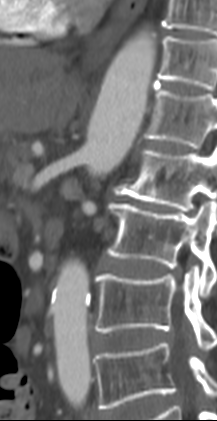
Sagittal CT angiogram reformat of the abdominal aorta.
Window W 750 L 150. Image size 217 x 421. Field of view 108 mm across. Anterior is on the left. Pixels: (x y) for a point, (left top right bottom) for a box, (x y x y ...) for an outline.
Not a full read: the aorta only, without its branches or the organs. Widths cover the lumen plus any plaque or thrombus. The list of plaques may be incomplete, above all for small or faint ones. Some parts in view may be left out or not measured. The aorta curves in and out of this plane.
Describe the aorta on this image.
Aorta from the diaphragm to the abdominal part: outline (141 35 149 35 154 50 141 120 130 145 117 163 109 170 93 171 89 164 84 162 88 124 110 67 129 42)
- finding: single lumen, without aneurysm or stenosis
- size: greatest width here about 23 mm
Abdominal aorta: (53 263 91 401)
- finding: single lumen, without aneurysm or stenosis
- size: up to about 18 mm wide on this picture
- calcified plaque: (54 292); (88 298)